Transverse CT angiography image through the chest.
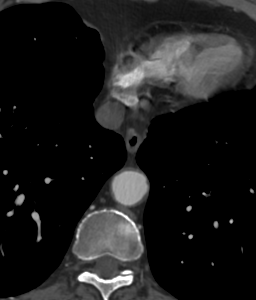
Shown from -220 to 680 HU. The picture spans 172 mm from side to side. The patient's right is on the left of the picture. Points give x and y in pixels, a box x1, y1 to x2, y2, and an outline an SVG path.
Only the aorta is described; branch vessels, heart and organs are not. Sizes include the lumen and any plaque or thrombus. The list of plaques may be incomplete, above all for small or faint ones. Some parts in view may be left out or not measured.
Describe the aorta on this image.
Descending aorta: x1=112 y1=169 x2=148 y2=205
- finding: no aneurysm, dissection or stenosis
- size: 25 x 25 mm